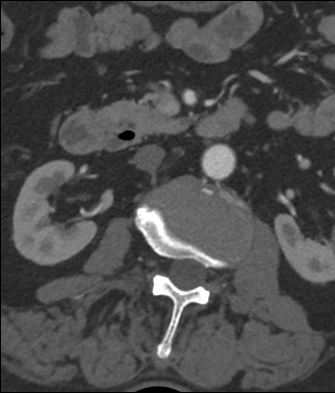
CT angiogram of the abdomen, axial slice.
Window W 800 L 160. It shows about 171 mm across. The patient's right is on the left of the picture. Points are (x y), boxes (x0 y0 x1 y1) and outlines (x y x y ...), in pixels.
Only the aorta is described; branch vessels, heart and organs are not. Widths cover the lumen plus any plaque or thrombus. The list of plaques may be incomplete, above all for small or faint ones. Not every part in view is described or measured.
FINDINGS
Abdominal aorta (203 145 233 178): single lumen, without aneurysm or stenosis, measuring 18 by 16 mm.
Impression:
No aneurysm, dissection or stenosis here.